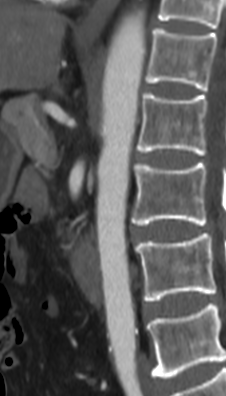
CT angiogram of the abdomen, sagittal view.
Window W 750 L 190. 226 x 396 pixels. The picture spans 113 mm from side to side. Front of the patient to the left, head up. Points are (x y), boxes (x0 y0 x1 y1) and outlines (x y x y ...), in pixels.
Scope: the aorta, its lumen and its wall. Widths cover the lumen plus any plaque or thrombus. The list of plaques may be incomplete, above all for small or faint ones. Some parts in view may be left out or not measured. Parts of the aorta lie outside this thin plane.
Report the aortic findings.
Aorta from the descending thoracic part to the abdominal part outline (128 3 146 3 146 7 141 18 144 52 124 206 137 350 133 370 121 377 107 352 94 226 98 166 105 144 103 82): single lumen, without aneurysm or stenosis, cut off-center by this plane. Non-calcified plaque or thrombus: (112 358); outline (129 3 145 3 146 6 142 9 144 13 140 12 138 15 126 17 125 12 129 9).